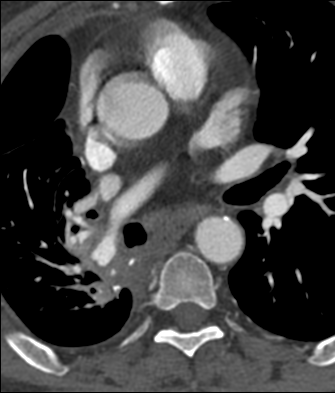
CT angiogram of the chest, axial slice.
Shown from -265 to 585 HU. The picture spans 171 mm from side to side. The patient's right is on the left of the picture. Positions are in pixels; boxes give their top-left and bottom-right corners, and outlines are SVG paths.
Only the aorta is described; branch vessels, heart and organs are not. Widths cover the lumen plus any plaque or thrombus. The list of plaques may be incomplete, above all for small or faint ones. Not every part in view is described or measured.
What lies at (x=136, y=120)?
Lumen of the proximal ascending aorta.
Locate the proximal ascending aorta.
x1=98 y1=84 x2=165 y2=138.
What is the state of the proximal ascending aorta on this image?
No aneurysm, dissection or stenosis.
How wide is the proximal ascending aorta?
Diameter about 30 mm.
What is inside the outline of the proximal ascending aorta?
Lumen: near 330 HU.
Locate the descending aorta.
x1=198 y1=216 x2=240 y2=261.
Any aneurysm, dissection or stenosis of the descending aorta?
Single lumen, without aneurysm or stenosis.
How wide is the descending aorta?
23 x 22 mm.
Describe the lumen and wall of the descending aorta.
Lumen: near 340 HU. Wall calcification: (x=226, y=218), along the anterior wall.